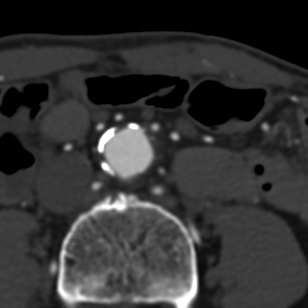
CT angiogram of the abdomen, axial slice.
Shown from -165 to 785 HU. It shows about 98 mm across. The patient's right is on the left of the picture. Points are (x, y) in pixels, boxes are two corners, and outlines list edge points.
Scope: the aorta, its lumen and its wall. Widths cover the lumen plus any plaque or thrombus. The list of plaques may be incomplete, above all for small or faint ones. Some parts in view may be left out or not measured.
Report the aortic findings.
Abdominal aorta outline (125, 122) (144, 128) (157, 145) (153, 162) (130, 183) (120, 183) (104, 175) (99, 170) (97, 155) (99, 137) (110, 126): not aneurysmal, dissected or narrowed, about 19 mm across. Contrast-filled lumen: outline (121, 128) (145, 132) (153, 149) (151, 164) (130, 179) (121, 179) (104, 161) (106, 147) (116, 139) (114, 130). Calcified plaque: (104, 138), on the right anterior side; (105, 166), along the right posterior wall; (133, 126), on the anterior side.